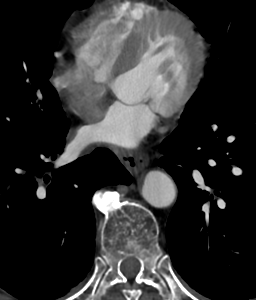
Transverse CT angiography image through the chest.
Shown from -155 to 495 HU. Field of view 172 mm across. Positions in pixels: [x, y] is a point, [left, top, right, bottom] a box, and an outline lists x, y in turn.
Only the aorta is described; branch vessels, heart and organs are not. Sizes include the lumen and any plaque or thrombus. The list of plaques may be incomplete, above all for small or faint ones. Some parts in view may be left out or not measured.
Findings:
Descending aorta [139, 172, 174, 205]: not aneurysmal, dissected or narrowed, short axis about 21 mm (oblique cut). Non-calcified plaque or thrombus: outline [145, 173, 148, 174, 141, 191, 139, 188, 139, 179], along the right anterior wall, about 10 HU.
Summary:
No aneurysm, dissection or stenosis here. Atherosclerosis, with non-calcified plaque or thrombus.